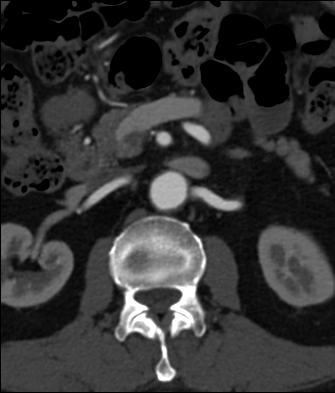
Axial CT angiography image of the abdomen.
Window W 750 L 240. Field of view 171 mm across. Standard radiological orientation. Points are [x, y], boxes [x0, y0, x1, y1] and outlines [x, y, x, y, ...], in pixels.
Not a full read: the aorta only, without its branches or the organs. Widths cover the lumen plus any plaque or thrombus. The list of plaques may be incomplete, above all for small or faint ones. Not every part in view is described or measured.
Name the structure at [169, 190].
Patent lumen of the abdominal aorta.
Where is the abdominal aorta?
Outline [168, 170, 179, 172, 192, 188, 192, 194, 179, 207, 160, 210, 152, 202, 149, 190, 152, 181].
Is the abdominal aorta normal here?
Not aneurysmal, dissected or narrowed.
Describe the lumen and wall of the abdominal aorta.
Patent lumen: near 380 HU.
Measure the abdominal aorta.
About 21 mm across.